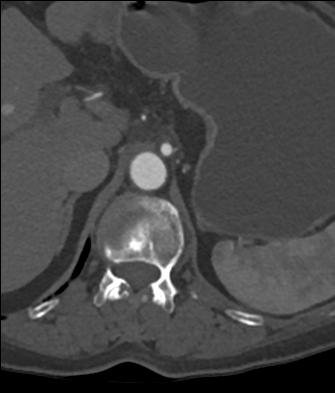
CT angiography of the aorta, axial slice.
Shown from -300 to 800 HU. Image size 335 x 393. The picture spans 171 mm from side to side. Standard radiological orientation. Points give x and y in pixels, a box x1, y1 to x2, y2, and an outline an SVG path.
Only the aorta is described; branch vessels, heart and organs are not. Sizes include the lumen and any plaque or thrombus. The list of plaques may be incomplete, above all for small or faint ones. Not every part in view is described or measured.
Aorta:
Aorta x1=132 y1=153 x2=164 y2=188: no aneurysm, dissection or stenosis, measuring 19 by 17 mm.
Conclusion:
No aneurysm, dissection or stenosis here.